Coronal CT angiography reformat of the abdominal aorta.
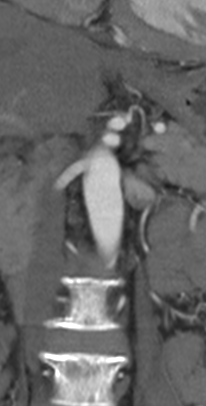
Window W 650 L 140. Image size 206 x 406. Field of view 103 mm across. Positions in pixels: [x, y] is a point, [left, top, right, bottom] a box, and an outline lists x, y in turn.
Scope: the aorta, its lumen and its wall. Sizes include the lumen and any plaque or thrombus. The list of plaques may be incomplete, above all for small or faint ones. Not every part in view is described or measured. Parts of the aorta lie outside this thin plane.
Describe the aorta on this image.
Abdominal aorta outline [104, 133, 114, 133, 119, 138, 118, 144, 109, 150, 119, 168, 123, 210, 121, 233, 115, 248, 116, 252, 112, 257, 105, 257, 99, 249, 85, 203, 83, 185, 85, 173, 77, 171, 77, 164, 88, 158, 89, 154, 102, 143]: not aneurysmal, dissected or narrowed, greatest width here about 18 mm.